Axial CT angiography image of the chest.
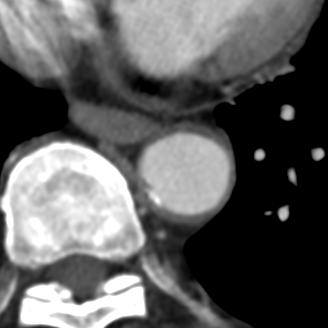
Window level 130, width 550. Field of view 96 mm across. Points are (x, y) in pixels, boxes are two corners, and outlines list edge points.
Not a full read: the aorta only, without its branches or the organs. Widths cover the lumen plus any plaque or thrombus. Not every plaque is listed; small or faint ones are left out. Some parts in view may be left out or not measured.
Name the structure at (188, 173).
Patent lumen of the descending aorta.
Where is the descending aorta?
Outline (176, 133) (210, 140) (227, 157) (227, 187) (218, 203) (201, 213) (176, 213) (158, 206) (145, 193) (145, 179) (141, 176) (145, 150).
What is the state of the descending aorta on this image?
Not aneurysmal, dissected or narrowed.
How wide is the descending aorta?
About 25 mm across.
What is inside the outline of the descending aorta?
Patent lumen: about 250 HU. Calcified plaque: (157, 200), along the right posterior wall.